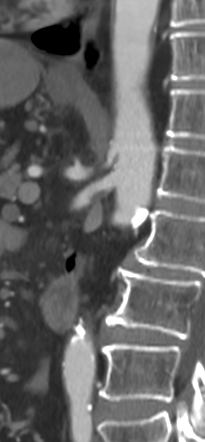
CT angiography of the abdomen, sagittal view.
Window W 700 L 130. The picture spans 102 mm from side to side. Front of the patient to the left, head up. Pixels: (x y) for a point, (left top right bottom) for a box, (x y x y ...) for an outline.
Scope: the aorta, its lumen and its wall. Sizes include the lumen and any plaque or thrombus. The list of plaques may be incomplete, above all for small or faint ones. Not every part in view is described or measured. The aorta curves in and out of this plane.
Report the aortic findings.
Aorta from the descending thoracic part to the abdominal part: (110 0 158 225)
- finding: single lumen, without aneurysm or stenosis
- size: greatest width here about 22 mm
- non-calcified wall material: (113 26); (114 68); (114 128)
- calcified plaque: (139 219)
Abdominal aorta: (63 323 93 393)
- finding: no aneurysm, dissection or stenosis
- size: greatest width here about 14 mm
- calcified plaque: (74 339); (80 330)